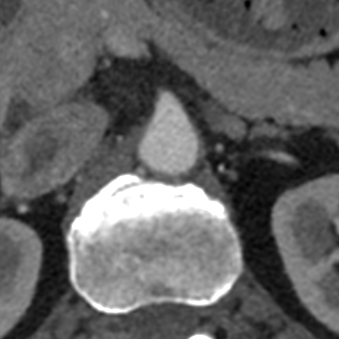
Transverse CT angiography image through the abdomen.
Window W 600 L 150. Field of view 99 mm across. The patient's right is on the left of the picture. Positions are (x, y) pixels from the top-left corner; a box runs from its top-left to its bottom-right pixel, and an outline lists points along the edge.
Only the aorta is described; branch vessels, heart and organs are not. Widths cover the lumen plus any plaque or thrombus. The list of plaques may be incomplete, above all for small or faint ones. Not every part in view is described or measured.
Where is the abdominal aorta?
Outline (155, 121) (185, 124) (195, 134) (195, 161) (185, 171) (153, 169) (140, 156) (145, 133).
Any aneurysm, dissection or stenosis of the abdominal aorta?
No aneurysm, dissection or stenosis.
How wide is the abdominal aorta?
Measuring 17 by 15 mm.
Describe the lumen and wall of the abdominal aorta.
Patent lumen: about 250 HU.